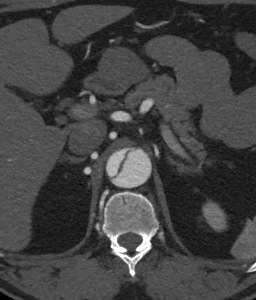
Transverse CT angiogram image through the aorta.
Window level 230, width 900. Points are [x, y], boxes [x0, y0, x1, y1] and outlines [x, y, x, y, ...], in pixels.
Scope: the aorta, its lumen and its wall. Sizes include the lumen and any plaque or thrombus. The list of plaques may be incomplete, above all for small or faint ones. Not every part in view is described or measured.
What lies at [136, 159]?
False lumen of the aorta.
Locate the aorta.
[106, 148, 151, 187].
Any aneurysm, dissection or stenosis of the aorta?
Dissected, with a true and a false lumen.
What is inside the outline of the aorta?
True lumen: [113, 164], on the right anterior side. False lumen: outline [131, 148, 141, 149, 147, 154, 151, 164, 150, 173, 147, 179, 139, 185, 132, 187, 117, 186, 111, 181, 111, 179, 115, 178, 116, 174, 121, 171, 127, 154], along the left posterior wall, about 370 HU.